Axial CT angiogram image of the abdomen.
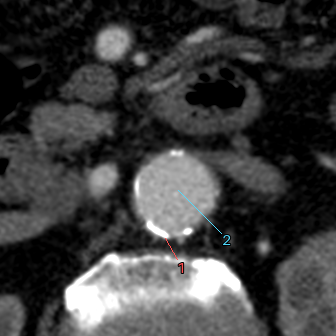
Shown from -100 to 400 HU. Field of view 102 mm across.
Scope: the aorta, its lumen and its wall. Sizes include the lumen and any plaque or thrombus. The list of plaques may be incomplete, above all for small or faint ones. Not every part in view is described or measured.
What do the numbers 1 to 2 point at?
1. Calcified plaque in the abdominal aorta.
2. Contrast-filled lumen of the abdominal aorta.
No aneurysm, dissection or stenosis here. Atherosclerosis, with calcified plaque.